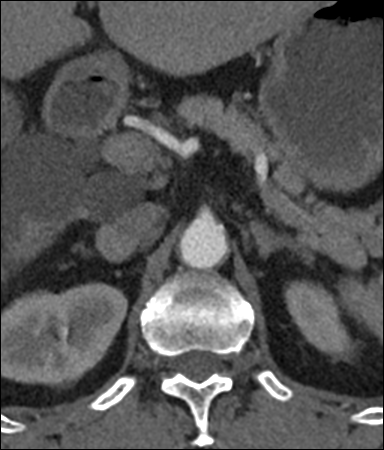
Axial CT angiography image of the aorta.
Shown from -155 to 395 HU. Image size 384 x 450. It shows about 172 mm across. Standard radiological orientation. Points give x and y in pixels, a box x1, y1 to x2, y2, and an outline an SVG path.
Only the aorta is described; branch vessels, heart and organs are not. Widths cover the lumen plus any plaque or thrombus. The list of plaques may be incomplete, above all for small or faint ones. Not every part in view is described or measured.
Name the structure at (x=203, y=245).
Lumen of the aorta.
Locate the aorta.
x1=182 y1=225 x2=224 y2=266.
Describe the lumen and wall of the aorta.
Lumen: about 250 HU.
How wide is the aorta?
21 x 19 mm.
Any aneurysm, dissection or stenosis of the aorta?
Single lumen, without aneurysm or stenosis.